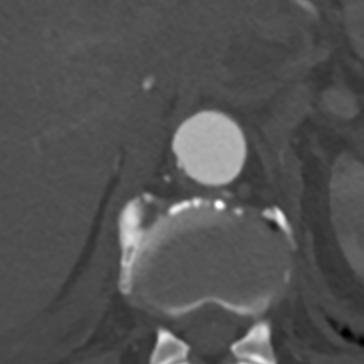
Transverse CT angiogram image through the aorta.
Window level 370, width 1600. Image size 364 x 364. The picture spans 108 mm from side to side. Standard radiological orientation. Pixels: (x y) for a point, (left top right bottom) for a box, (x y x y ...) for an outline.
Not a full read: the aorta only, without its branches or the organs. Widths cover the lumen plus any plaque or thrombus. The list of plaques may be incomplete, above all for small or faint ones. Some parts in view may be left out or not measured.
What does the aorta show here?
Aorta (170 109 245 192): no aneurysm, dissection or stenosis, measuring 25 by 23 mm. Non-calcified wall material: outline (185 176 217 190 198 192 181 182), on the posterior side, about 40 HU.